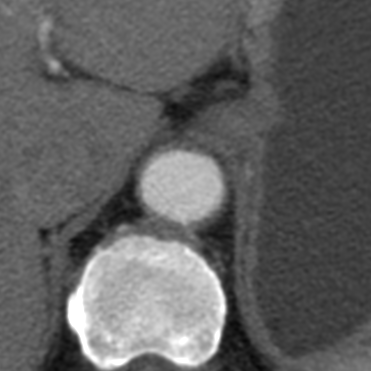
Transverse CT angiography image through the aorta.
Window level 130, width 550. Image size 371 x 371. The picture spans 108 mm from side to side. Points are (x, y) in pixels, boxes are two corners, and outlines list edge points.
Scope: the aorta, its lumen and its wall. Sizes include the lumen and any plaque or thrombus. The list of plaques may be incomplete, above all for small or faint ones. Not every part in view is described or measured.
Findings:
Aorta (138, 140)-(222, 224): no aneurysm, dissection or stenosis, about 25 mm across. Contrast-filled lumen: (182, 185), about 250 HU. Non-calcified plaque or thrombus: outline (166, 140) (194, 140) (209, 153) (162, 152) (152, 157) (144, 170) (140, 169) (142, 159), along the anterior wall.
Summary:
No aneurysm, dissection or stenosis here. Atherosclerosis, with non-calcified plaque or thrombus.